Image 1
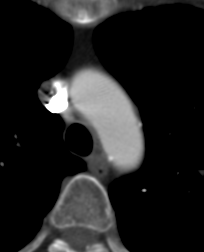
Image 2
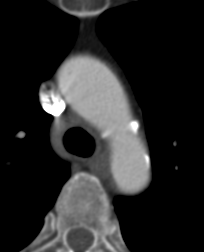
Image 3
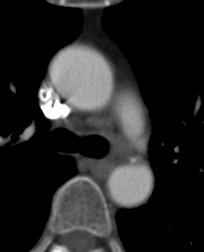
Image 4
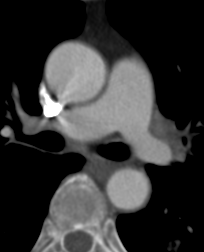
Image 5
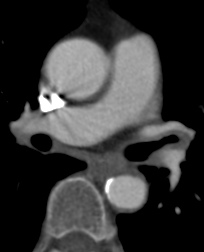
CT angiogram of the aorta, axial stack going downward.
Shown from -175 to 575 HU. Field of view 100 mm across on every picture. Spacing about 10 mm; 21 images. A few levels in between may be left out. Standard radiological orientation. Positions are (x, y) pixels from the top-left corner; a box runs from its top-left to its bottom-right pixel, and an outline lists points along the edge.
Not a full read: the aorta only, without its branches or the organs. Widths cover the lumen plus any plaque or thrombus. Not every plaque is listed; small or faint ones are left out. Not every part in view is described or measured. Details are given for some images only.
Image 2. Aortic arch outline (76, 58) (89, 58) (104, 65) (119, 83) (123, 94) (139, 108) (142, 115) (139, 134) (149, 152) (149, 170) (146, 182) (137, 191) (124, 191) (118, 186) (107, 163) (106, 148) (98, 139) (95, 125) (61, 98) (58, 91) (58, 76) (61, 69) (71, 59): no aneurysm, dissection or stenosis, seen along its length, about 25 mm in width. Non-calcified wall material: (106, 142). Calcified plaque: (135, 125); (146, 158).
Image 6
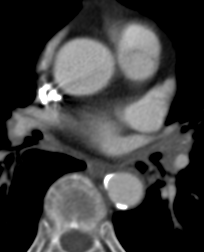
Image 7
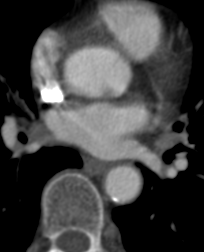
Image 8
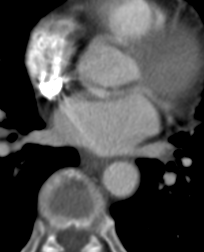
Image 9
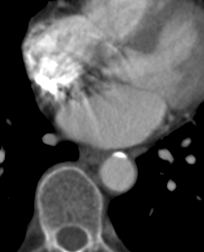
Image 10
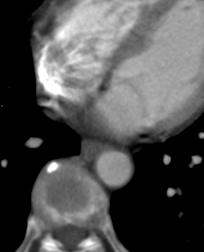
Image 7. Ascending aorta (66, 48)-(128, 95): not aneurysmal, dissected or narrowed, about 24 mm wide, cut at a slant. Descending thoracic aorta (100, 161)-(142, 203): no aneurysm, dissection or stenosis, 21 x 21 mm. Patent lumen: (123, 182). Non-calcified wall material: (103, 179), on the right side; (120, 164), on the anterior side. Calcified plaque: (115, 199), along the posterior wall.
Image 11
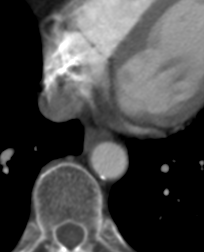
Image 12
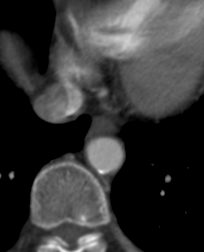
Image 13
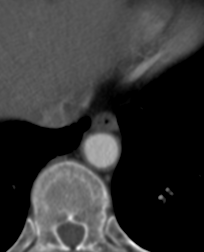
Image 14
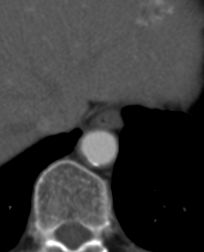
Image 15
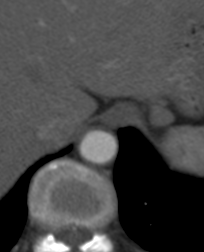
Image 11. Descending thoracic aorta (92, 144)-(125, 177): single lumen, without aneurysm or stenosis, 17 x 17 mm. Calcified plaque: (102, 176), along the posterior wall.
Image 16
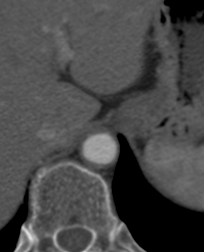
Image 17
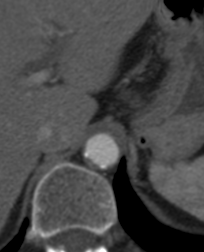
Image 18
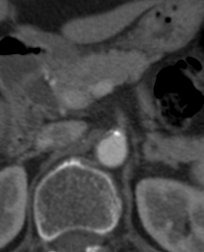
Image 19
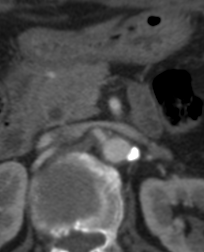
Image 18. Aorta (98, 134)-(124, 165): not aneurysmal, dissected or narrowed, 16 x 13 mm. Calcified plaque: (117, 134), along the anterior wall.
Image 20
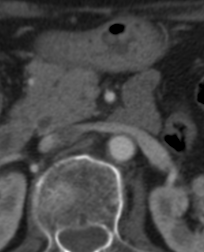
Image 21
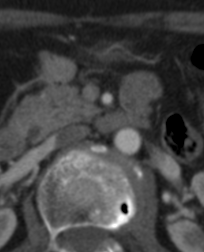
Image 21. Abdominal aorta (117, 130)-(138, 152): single lumen, without aneurysm or stenosis, diameter about 11 mm.
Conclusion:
No aneurysm, dissection or stenosis on these images. Atherosclerosis, with calcified and non-calcified wall material.